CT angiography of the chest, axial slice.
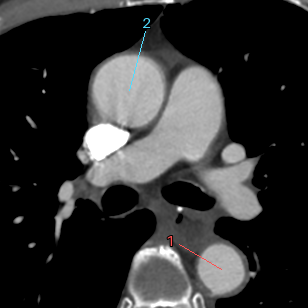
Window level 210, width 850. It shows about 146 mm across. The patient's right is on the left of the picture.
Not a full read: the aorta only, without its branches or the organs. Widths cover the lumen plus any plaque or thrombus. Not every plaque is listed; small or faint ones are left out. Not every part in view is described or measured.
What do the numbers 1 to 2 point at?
1. Patent lumen of the descending aorta.
2. Patent lumen of the proximal ascending aorta.
Borderline calibre of the proximal ascending aorta.